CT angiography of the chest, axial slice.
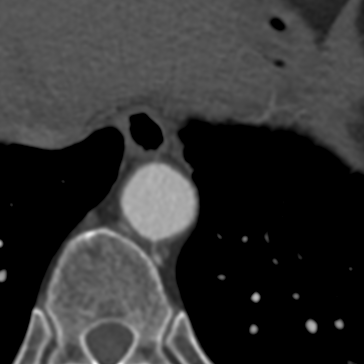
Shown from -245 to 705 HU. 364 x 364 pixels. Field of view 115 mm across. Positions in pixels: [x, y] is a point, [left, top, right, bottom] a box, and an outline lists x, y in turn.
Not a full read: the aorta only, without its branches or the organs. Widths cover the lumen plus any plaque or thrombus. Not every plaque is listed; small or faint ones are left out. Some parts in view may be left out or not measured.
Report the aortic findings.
Descending thoracic aorta: [122, 164, 193, 239]
- finding: not aneurysmal, dissected or narrowed
- size: diameter about 23 mm